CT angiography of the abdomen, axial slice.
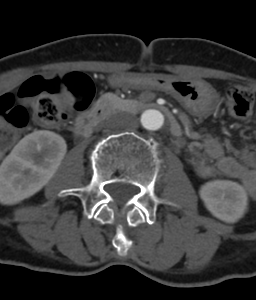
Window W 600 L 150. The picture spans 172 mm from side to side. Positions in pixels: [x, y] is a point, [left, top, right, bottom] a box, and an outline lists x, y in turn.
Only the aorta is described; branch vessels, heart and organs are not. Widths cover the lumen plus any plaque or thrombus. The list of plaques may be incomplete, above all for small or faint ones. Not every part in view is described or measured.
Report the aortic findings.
Abdominal aorta [140, 108, 164, 130]: not aneurysmal, dissected or narrowed, measuring 17 by 15 mm.